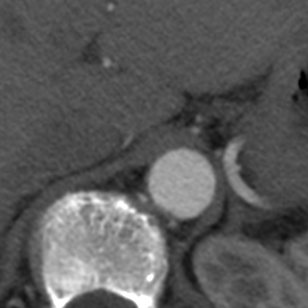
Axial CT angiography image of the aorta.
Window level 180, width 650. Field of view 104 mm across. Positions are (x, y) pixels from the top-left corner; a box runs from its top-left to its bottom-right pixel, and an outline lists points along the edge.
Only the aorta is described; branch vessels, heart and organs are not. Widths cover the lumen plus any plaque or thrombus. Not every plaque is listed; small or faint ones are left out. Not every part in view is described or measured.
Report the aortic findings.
Aorta: outline (178, 149) (195, 151) (213, 171) (213, 193) (195, 215) (178, 215) (160, 207) (148, 191) (152, 166) (169, 151)
- finding: not aneurysmal, dissected or narrowed
- size: measuring 23 by 22 mm